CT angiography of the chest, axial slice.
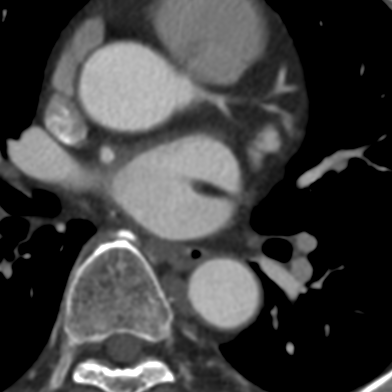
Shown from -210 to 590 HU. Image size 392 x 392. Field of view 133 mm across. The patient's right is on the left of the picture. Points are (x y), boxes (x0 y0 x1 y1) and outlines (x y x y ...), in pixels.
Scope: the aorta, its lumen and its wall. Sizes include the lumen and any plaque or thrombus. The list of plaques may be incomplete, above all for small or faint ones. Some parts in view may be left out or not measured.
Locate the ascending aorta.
Outline (115 42 141 44 159 54 178 74 186 76 196 86 196 96 146 130 115 130 93 120 79 98 83 64 95 50).
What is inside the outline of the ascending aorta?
Patent lumen: near 360 HU.
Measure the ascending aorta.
Short axis about 30 mm (oblique cut).
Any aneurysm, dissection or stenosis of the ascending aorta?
No aneurysm, dissection or stenosis.
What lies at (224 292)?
Patent lumen of the descending aorta.
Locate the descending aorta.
Outline (211 259 232 259 241 263 257 284 257 305 253 313 235 327 218 327 210 323 191 304 189 279 199 265).
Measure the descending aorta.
About 24 mm across.
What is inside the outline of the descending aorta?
Patent lumen: about 340 HU.
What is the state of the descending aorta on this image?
Not aneurysmal, dissected or narrowed.